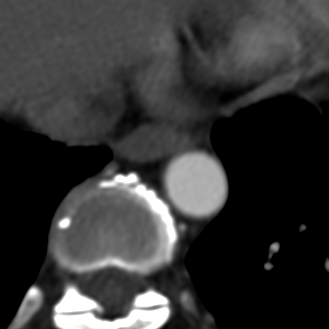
Transverse CT angiogram image through the chest.
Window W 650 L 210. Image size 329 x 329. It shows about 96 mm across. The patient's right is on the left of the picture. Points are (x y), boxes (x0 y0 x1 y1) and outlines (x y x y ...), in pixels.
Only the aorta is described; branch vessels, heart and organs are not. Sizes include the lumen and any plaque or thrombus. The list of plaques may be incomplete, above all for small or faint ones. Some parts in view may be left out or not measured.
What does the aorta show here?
Descending thoracic aorta: (169 156 223 212)
- finding: unremarkable
- size: 18 x 16 mm